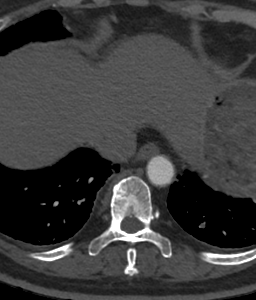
Axial CT angiogram image of the aorta.
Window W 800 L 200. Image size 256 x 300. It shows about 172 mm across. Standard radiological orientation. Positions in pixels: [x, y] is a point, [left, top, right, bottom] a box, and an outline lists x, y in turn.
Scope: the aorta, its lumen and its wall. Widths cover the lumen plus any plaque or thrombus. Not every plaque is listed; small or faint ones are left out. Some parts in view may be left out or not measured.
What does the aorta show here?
Aorta outline [155, 157, 162, 157, 168, 161, 172, 167, 172, 175, 165, 183, 156, 184, 149, 177, 148, 165]: no aneurysm, dissection or stenosis, about 18 mm across.